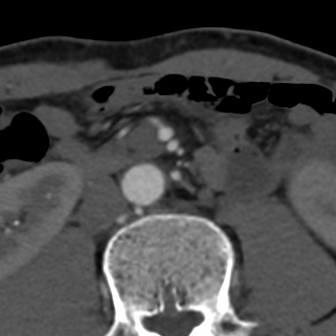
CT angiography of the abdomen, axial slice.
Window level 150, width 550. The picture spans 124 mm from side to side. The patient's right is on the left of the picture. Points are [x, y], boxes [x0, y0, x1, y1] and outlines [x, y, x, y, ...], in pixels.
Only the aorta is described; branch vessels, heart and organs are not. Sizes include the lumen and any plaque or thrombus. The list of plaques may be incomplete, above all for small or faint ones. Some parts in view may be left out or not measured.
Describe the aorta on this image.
[{"segment": "abdominal aorta", "location": "[124, 166, 162, 203]", "finding": "single lumen, without aneurysm or stenosis", "size": "diameter about 14 mm", "lumen": "near 230 HU"}]